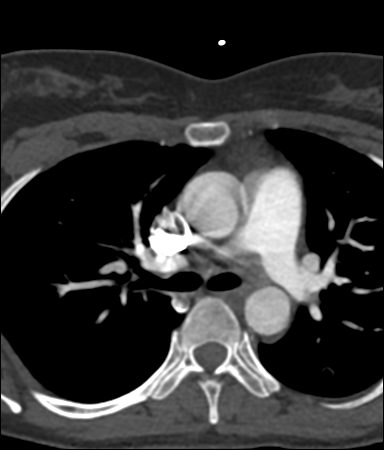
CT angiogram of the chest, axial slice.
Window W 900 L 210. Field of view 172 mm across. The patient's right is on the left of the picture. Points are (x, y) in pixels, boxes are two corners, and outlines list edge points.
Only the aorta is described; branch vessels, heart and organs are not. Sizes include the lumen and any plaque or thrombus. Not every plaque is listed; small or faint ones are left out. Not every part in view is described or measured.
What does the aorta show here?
Ascending aorta (179, 176)-(242, 237): not aneurysmal, dissected or narrowed, diameter about 28 mm.
Descending aorta (246, 287)-(288, 333): normal, about 20 mm across.